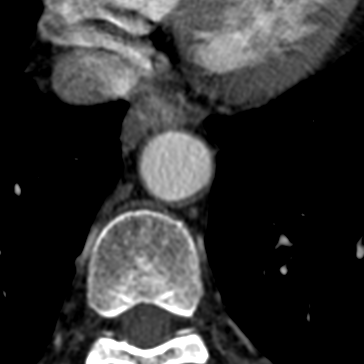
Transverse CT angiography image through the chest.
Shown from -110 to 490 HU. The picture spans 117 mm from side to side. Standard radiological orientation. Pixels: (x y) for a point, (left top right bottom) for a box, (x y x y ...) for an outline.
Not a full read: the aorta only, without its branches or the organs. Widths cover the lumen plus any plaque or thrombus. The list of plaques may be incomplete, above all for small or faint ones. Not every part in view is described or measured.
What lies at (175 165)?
Contrast-filled lumen of the descending aorta.
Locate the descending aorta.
(137 126 213 203).
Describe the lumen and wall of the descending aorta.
Contrast-filled lumen: (175 165).
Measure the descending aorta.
Diameter about 25 mm.
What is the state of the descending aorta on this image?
Not aneurysmal, dissected or narrowed.